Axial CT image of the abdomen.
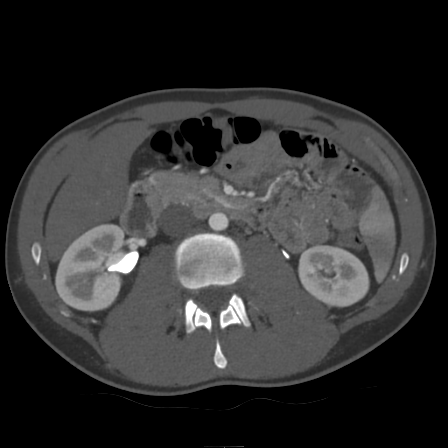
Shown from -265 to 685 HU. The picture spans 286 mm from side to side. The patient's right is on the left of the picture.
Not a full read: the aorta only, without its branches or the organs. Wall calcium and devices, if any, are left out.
Aortic parts shown: abdominal aorta.
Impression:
Arterial phase. Normal aorta.